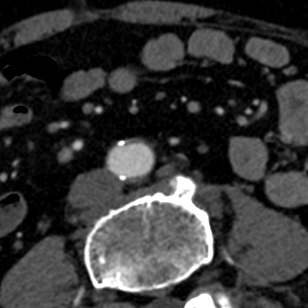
Axial CT angiogram image of the abdomen.
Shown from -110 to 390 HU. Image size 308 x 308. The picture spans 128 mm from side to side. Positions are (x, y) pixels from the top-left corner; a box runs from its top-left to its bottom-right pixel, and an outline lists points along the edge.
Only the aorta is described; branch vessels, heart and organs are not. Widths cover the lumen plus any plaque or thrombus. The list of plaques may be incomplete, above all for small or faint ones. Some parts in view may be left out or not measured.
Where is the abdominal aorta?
Outline (131, 138) (144, 138) (151, 144) (149, 175) (141, 182) (121, 180) (110, 167) (110, 154) (116, 144).
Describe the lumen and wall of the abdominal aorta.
Lumen: outline (131, 144) (146, 146) (151, 153) (151, 164) (142, 174) (119, 176) (110, 167) (110, 154) (115, 147). Non-calcified plaque or thrombus: (137, 179), on the posterior side, about 60 HU. Wall calcification: (121, 143), along the right anterior wall; (122, 177), on the right posterior side.
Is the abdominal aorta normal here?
No aneurysm, dissection or stenosis.
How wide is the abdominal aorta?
About 18 mm across.